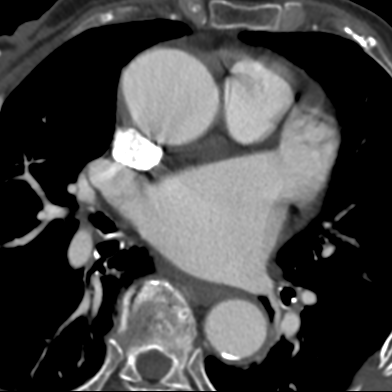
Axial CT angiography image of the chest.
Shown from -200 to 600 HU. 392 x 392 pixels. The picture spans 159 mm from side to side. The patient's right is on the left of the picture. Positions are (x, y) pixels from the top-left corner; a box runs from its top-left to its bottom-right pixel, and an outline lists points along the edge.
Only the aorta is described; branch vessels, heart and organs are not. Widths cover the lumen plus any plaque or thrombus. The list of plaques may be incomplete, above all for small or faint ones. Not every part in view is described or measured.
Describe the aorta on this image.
Proximal ascending aorta (122, 49)-(211, 139): borderline in width, below aneurysm size; no dissection or stenosis, measuring 37 by 36 mm. Lumen: near 350 HU.
Descending thoracic aorta (207, 301)-(265, 361): no aneurysm, dissection or stenosis, measuring 25 by 23 mm. Wall calcification: (227, 356), along the posterior wall.